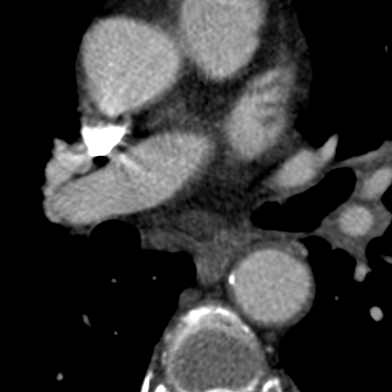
CT angiography of the chest, axial slice.
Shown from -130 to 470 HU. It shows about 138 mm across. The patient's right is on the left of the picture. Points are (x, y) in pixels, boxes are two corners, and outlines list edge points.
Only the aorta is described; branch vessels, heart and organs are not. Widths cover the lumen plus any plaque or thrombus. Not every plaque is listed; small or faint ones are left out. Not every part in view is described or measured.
Aorta:
Ascending aorta (84, 20)-(178, 116): not aneurysmal, dissected or narrowed, about 34 mm across.
Descending aorta (229, 250)-(308, 320): not aneurysmal, dissected or narrowed, about 26 mm across. Wall calcification: (231, 279), on the right side.
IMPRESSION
No aneurysm, dissection or stenosis here. Atherosclerosis, with aortic wall calcification.